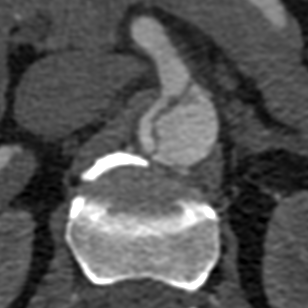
CT angiography of the abdomen, axial slice.
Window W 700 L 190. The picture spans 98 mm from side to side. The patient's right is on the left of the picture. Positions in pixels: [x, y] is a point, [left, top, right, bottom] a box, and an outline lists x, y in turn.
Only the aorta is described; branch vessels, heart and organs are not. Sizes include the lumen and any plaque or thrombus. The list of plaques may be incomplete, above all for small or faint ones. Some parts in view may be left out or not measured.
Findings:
Abdominal aorta [140, 88, 217, 165]: dissected, with a true and a false lumen, measuring 26 by 24 mm. True lumen: outline [176, 88, 182, 92, 169, 96, 156, 112, 149, 133, 152, 141, 143, 145, 140, 142, 142, 116, 166, 90], on the right anterior side. False lumen: outline [197, 91, 206, 96, 215, 110, 217, 133, 210, 150, 189, 165, 157, 161, 154, 157, 157, 150, 148, 150, 148, 144, 157, 143, 161, 137, 157, 133, 157, 120, 176, 105, 191, 103], near 250 HU.
Conclusion:
Dissection of the abdominal aorta.